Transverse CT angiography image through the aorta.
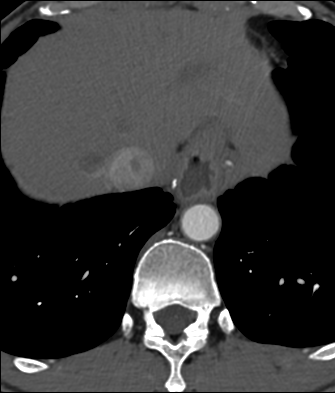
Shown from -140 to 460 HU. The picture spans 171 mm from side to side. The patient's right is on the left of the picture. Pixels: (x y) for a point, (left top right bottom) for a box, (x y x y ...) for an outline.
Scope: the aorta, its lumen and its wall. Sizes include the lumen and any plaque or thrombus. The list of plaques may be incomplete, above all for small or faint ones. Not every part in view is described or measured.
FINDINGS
Aorta outline (194 206 209 207 218 220 218 227 206 239 193 239 182 227 185 213): single lumen, without aneurysm or stenosis, measuring 19 by 17 mm. Patent lumen: near 270 HU.
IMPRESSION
No aneurysm, dissection or stenosis here.